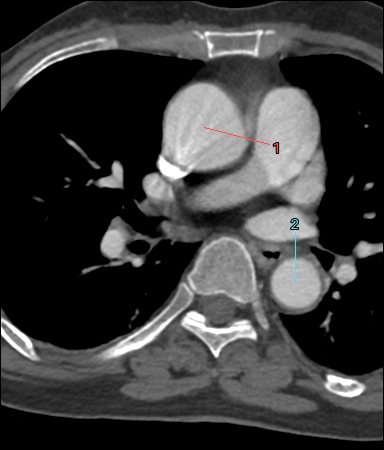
Transverse CT angiogram image through the chest.
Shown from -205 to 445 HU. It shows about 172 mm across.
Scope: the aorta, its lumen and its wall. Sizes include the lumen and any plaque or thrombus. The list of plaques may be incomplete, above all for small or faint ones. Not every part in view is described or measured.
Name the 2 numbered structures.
1. Lumen of the ascending aorta.
2. Lumen of the descending thoracic aorta.
Borderline calibre of the ascending aorta.